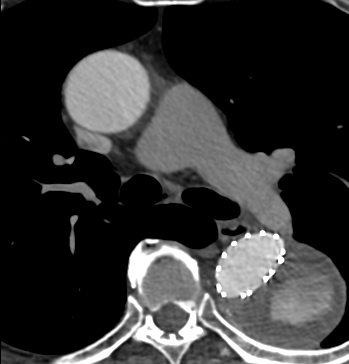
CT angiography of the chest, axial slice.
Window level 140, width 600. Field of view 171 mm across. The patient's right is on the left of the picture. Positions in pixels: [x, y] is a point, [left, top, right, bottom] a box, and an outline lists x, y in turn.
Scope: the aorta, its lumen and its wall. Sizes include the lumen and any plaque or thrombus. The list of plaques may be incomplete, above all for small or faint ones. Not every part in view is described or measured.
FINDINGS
Ascending aorta [65, 50, 148, 131]: wider than usual, about 41 mm across. Contrast-filled lumen: near 230 HU.
Descending aorta [218, 235, 344, 348]: dissected and aneurysmal, 66 x 52 mm. True lumen: outline [252, 235, 271, 236, 283, 242, 273, 257, 276, 265, 268, 266, 266, 273, 260, 273, 262, 279, 258, 287, 247, 287, 237, 296, 229, 296, 222, 289, 220, 260, 228, 257, 229, 246, 235, 247, 242, 237, 247, 240], on the right anterior side, near 290 HU. False lumen: outline [286, 289, 296, 293, 302, 303, 310, 302, 312, 308, 316, 308, 317, 304, 322, 302, 325, 302, 327, 306, 295, 324, 288, 320, 274, 318, 273, 303, 277, 299, 289, 296, 285, 293], on the left posterior side; [325, 295], on the left side. Non-calcified wall material: [303, 275], on the left anterior side; [312, 298], on the left side. A stent is in place; its struts show as bright spots around the lumen.
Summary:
Mild dilatation of the ascending aorta. Aneurysm with dissection of the descending aorta. The ascending aorta is spared here and on the rest of the scan: Stanford type B.